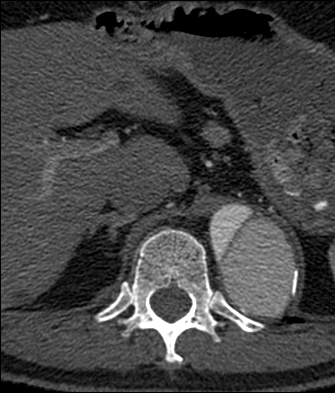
CT angiogram of the aorta, axial slice.
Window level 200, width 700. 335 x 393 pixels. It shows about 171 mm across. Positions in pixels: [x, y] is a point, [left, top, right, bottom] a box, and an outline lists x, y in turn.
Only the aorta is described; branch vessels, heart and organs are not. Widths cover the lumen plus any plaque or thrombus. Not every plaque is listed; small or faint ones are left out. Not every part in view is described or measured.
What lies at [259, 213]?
Non-calcified wall material in the aorta.
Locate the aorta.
Outline [228, 202, 248, 203, 261, 208, 278, 221, 289, 235, 298, 257, 299, 278, 295, 298, 282, 313, 270, 319, 255, 319, 247, 315, 240, 315, 224, 294, 217, 277, 212, 261, 208, 222, 212, 212].
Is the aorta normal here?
Dissection.
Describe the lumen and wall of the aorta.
True lumen: outline [232, 203, 248, 206, 252, 210, 248, 218, 241, 222, 241, 226, 236, 229, 231, 238, 232, 242, 237, 241, 236, 238, 247, 223, 251, 221, 253, 223, 255, 220, 258, 222, 234, 246, 230, 241, 227, 245, 229, 248, 218, 261, 211, 243, 211, 217, 222, 206], on the right anterior side, near 280 HU. False lumen: outline [264, 221, 272, 222, 282, 231, 283, 240, 290, 246, 285, 251, 292, 254, 290, 262, 295, 269, 287, 294, 289, 299, 275, 316, 246, 313, 244, 308, 234, 303, 225, 289, 228, 277, 223, 275, 219, 264], on the left posterior side, near 190 HU. Non-calcified wall material: [217, 268], on the right posterior side; outline [252, 206, 261, 208, 278, 221, 285, 228, 291, 243, 287, 243, 283, 231, 274, 222, 268, 222, 262, 218, 250, 219, 253, 212], on the anterior side.
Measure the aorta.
About 43 mm wide, cut at a slant.